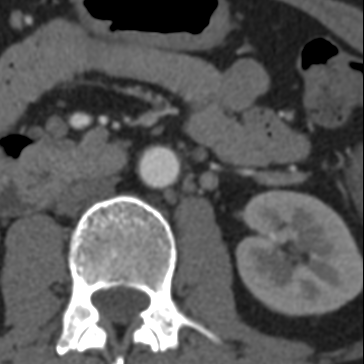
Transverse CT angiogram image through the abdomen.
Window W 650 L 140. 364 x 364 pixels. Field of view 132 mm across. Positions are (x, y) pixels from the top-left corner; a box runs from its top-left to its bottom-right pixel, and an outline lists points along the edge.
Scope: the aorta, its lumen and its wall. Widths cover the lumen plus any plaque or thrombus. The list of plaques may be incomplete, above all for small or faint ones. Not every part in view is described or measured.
FINDINGS
Abdominal aorta (140, 148)-(178, 185): normal, measuring 14 by 14 mm.
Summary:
Normal aorta here.